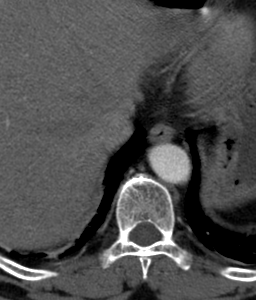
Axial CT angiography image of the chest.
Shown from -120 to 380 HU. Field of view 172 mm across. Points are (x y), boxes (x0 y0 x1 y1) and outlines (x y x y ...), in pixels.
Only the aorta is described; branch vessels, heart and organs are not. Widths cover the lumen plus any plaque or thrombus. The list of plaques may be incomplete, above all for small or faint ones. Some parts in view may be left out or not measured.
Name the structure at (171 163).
Lumen of the descending aorta.
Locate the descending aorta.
(152 146 187 181).
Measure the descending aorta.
About 22 mm wide, cut at a slant.
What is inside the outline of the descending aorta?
Lumen: about 220 HU.
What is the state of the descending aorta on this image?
Not aneurysmal, dissected or narrowed.